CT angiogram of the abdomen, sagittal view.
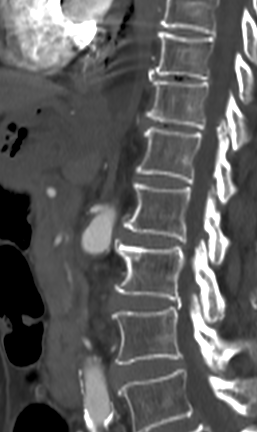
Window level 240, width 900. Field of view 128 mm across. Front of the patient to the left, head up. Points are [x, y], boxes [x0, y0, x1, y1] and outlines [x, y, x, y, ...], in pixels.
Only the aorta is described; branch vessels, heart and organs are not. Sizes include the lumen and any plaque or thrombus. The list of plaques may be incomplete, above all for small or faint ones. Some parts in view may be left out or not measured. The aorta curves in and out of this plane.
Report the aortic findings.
[{"segment": "abdominal aorta", "location": "[83, 210, 113, 251]", "finding": "not aneurysmal, dissected or narrowed", "size": "greatest width here about 12 mm"},
{"segment": "abdominal aorta", "location": "[81, 354, 107, 401]", "finding": "not aneurysmal, dissected or narrowed", "size": "only partly in this plane"}]